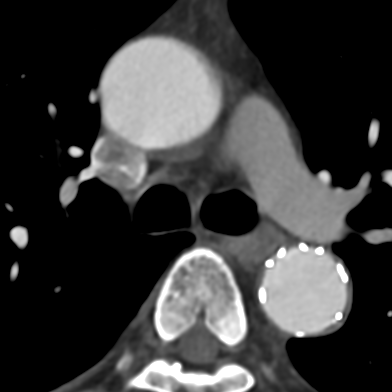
CT angiogram of the chest, axial slice.
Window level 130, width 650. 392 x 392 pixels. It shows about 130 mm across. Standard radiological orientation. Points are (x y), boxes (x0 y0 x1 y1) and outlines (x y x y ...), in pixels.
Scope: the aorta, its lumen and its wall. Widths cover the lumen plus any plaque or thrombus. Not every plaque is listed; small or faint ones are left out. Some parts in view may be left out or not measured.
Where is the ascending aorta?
(101 38 219 148).
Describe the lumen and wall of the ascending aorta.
Contrast-filled lumen: near 290 HU.
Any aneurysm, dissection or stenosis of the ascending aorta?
Borderline calibre; not dissected or narrowed.
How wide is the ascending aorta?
About 38 mm across.
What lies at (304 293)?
Contrast-filled lumen of the descending aorta.
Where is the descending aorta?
(266 249 345 333).
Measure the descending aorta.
Measuring 29 by 27 mm.
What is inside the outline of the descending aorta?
Contrast-filled lumen: about 290 HU. Bright stent struts ring the lumen.
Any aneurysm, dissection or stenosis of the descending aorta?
No aneurysm, dissection or stenosis.